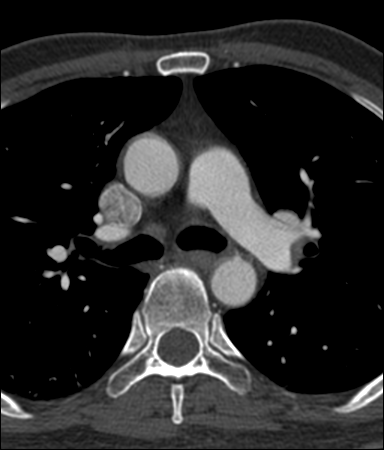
Transverse CT angiography image through the chest.
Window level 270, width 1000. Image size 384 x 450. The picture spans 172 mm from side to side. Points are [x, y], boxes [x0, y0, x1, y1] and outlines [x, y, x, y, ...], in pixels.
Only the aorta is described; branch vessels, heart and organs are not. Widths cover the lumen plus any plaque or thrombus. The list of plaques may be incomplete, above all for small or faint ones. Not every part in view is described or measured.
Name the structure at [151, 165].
Lumen of the ascending aorta.
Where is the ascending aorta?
[125, 138, 177, 192].
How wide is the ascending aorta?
Measuring 26 by 24 mm.
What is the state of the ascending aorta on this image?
No aneurysm, dissection or stenosis.
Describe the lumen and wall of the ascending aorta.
Lumen: about 410 HU.
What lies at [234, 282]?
Lumen of the descending thoracic aorta.
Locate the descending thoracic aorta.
[212, 258, 254, 303].
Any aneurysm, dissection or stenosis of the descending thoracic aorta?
Not aneurysmal, dissected or narrowed.
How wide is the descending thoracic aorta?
21 x 19 mm.
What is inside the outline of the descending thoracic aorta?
Lumen: near 410 HU.